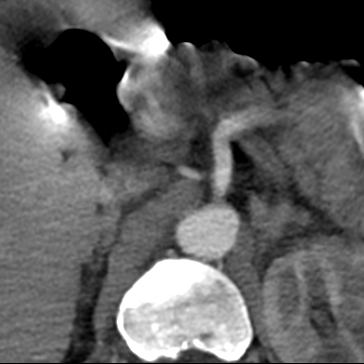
CT angiography of the aorta, axial slice.
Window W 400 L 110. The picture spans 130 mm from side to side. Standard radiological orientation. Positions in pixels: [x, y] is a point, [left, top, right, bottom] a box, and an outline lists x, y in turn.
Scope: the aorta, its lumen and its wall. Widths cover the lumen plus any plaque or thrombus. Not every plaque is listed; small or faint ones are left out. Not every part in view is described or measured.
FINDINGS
Aorta [178, 206, 237, 258]: not aneurysmal, dissected or narrowed, measuring 22 by 18 mm. Contrast-filled lumen: near 190 HU.
IMPRESSION
No aneurysm, dissection or stenosis here.